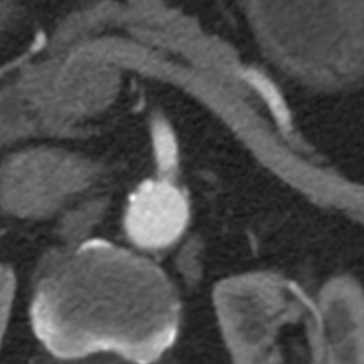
CT angiogram of the abdomen, axial slice.
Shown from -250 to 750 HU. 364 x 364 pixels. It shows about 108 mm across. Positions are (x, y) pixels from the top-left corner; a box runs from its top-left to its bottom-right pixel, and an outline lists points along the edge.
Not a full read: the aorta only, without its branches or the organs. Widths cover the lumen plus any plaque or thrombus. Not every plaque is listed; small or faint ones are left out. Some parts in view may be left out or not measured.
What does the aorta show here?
Abdominal aorta (126, 180)-(188, 246): single lumen, without aneurysm or stenosis, measuring 20 by 19 mm.